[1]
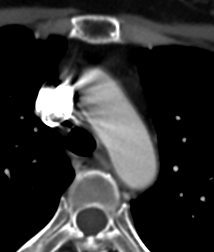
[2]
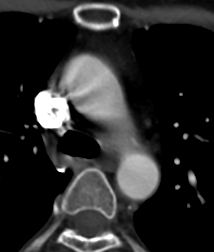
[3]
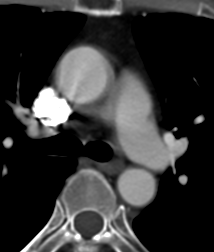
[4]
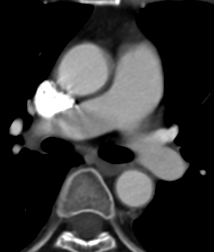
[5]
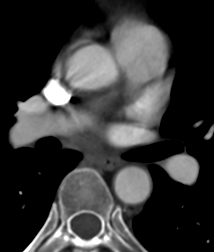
CT angiogram of the aorta, axial stack going downward.
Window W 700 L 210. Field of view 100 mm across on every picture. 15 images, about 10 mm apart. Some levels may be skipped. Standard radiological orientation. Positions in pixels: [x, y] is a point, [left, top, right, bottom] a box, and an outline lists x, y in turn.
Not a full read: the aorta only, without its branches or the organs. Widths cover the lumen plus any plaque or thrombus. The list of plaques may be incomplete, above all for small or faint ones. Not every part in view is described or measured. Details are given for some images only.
Image 3. Ascending aorta [57, 47, 106, 102]: single lumen, without aneurysm or stenosis, about 25 mm across. Descending thoracic aorta [117, 169, 155, 205]: no aneurysm, dissection or stenosis, diameter about 18 mm.
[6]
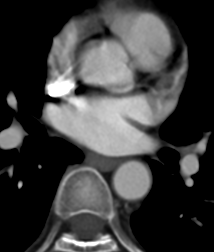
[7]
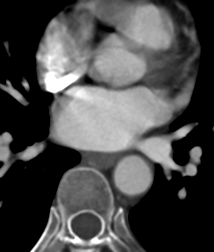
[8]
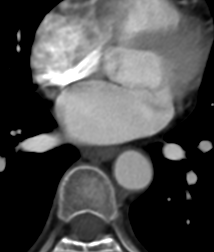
Image 8. Descending thoracic aorta [114, 149, 152, 190]: single lumen, without aneurysm or stenosis, 20 x 18 mm.
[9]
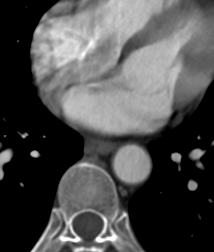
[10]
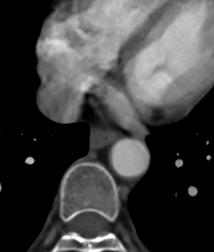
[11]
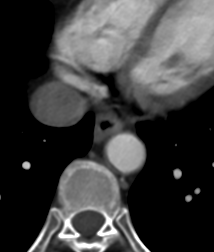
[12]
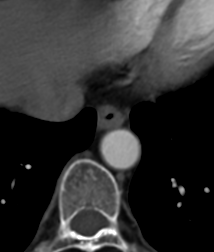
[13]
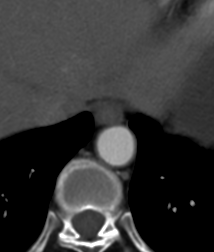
Image 13. Descending thoracic aorta [97, 126, 133, 165]: no aneurysm, dissection or stenosis, 19 x 17 mm.
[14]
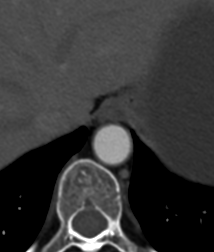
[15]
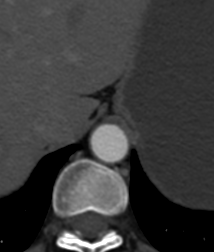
Image 15. Aorta [91, 125, 128, 162]: single lumen, without aneurysm or stenosis, diameter about 18 mm.
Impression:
No aneurysm, dissection or stenosis on these images.